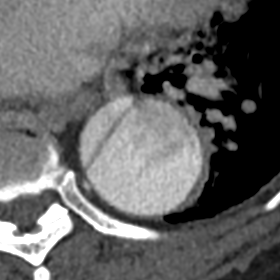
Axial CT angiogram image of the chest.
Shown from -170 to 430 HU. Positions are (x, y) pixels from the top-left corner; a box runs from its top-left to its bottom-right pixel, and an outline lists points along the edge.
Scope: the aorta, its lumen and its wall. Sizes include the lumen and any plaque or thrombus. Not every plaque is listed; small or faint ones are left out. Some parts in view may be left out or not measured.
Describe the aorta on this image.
Descending thoracic aorta outline (118, 86) (138, 100) (166, 100) (201, 130) (208, 147) (208, 174) (201, 191) (187, 205) (150, 216) (126, 214) (101, 198) (92, 186) (82, 131) (87, 121) (105, 106) (108, 91): dissected, with a true and a false lumen. True lumen: outline (114, 92) (131, 95) (132, 103) (140, 109) (107, 186) (102, 194) (98, 194) (92, 186) (82, 131) (87, 121) (110, 101) (110, 94), on the right anterior side. False lumen: (156, 167), near 260 HU. Non-calcified plaque or thrombus: (200, 184), on the left posterior side, about 60 HU.